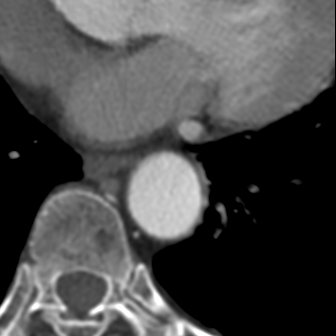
Axial CT angiogram image of the chest.
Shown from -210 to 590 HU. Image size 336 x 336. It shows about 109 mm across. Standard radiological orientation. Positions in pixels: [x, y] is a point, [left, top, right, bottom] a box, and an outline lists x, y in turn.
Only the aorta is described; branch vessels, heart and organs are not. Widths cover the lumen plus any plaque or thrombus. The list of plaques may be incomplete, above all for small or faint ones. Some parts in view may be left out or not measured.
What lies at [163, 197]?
Lumen of the descending aorta.
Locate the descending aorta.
Outline [162, 154, 172, 154, 192, 168, 201, 196, 194, 221, 178, 235, 150, 233, 133, 216, 129, 206, 133, 177, 146, 162].
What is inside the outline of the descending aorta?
Lumen: near 410 HU.
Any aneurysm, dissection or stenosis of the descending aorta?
Not aneurysmal, dissected or narrowed.
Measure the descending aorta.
27 x 23 mm.